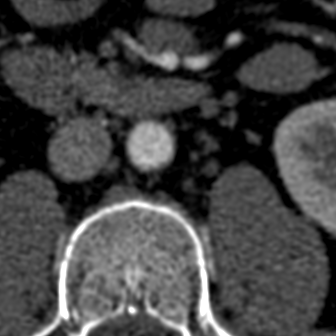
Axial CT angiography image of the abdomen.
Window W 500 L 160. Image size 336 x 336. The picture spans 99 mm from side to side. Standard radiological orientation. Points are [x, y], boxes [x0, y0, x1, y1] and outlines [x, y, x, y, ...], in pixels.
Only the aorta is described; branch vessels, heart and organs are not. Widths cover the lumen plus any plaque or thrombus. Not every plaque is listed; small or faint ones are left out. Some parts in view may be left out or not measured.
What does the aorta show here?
Abdominal aorta: outline [140, 123, 161, 125, 171, 137, 171, 155, 165, 161, 138, 165, 133, 160, 128, 142]
- finding: unremarkable
- size: diameter about 13 mm
- lumen: near 240 HU